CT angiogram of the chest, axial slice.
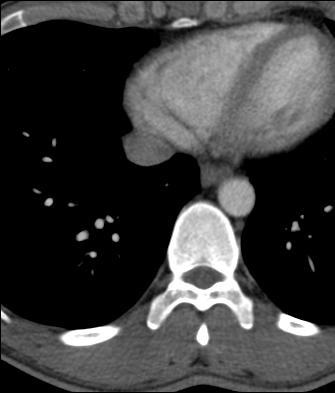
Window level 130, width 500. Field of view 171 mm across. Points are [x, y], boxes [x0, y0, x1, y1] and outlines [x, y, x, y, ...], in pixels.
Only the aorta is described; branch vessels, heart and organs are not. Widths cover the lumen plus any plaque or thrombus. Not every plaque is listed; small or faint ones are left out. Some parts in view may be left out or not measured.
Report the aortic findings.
[{"segment": "descending aorta", "location": "outline [231, 179, 245, 181, 252, 189, 252, 206, 245, 214, 234, 215, 221, 206, 220, 189]", "finding": "unremarkable", "size": "about 18 mm across"}]